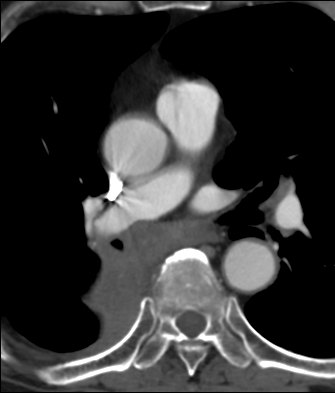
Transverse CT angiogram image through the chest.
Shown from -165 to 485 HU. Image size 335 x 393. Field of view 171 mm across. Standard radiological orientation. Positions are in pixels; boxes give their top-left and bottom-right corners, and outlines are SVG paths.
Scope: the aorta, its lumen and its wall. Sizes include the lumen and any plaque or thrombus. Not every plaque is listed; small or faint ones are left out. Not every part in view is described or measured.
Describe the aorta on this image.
Ascending aorta x1=105 y1=119 x2=165 y2=178: not aneurysmal, dissected or narrowed, about 31 mm across.
Descending aorta x1=225 y1=242 x2=274 y2=290: no aneurysm, dissection or stenosis, about 25 mm across. Patent lumen: near 270 HU.